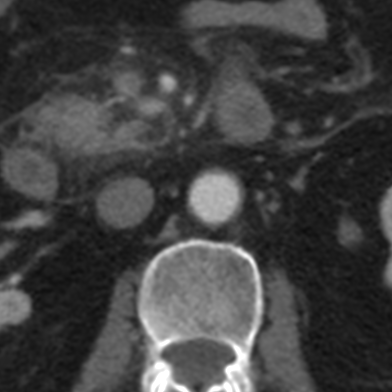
Transverse CT angiogram image through the abdomen.
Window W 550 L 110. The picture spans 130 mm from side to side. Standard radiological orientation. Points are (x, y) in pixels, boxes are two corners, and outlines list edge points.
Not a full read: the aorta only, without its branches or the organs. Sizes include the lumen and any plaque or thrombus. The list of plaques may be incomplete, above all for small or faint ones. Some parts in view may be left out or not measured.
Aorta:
Abdominal aorta (193, 176)-(236, 220): not aneurysmal, dissected or narrowed, measuring 16 by 15 mm.
Conclusion:
No aneurysm, dissection or stenosis here.